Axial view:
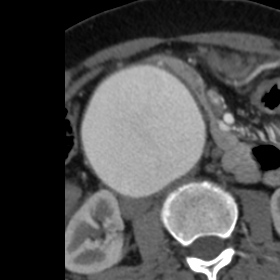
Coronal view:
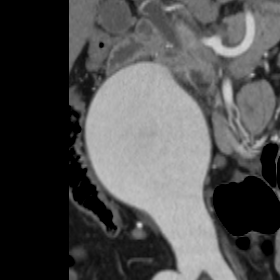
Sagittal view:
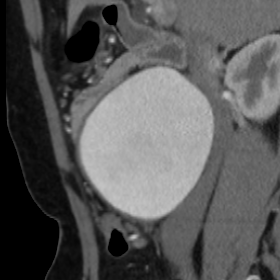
CT angiogram close-ups of the aorta: axial, coronal and sagittal.
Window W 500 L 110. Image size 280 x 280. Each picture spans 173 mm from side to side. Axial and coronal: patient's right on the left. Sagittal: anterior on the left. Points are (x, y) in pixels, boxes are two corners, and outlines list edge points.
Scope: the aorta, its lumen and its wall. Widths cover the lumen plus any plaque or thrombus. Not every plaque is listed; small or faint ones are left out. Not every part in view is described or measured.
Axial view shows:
Abdominal aorta (82, 64)-(206, 197): aneurysm, diameter about 79 mm. Patent lumen: near 200 HU.
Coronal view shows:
Abdominal aorta outline (142, 61) (164, 63) (185, 91) (196, 100) (208, 127) (211, 151) (208, 171) (203, 179) (202, 200) (214, 227) (217, 248) (230, 271) (179, 271) (174, 248) (151, 215) (111, 194) (93, 170) (84, 139) (86, 110) (90, 108) (97, 88) (111, 74) (122, 67): aneurysm, greatest width here about 74 mm.
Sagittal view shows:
Abdominal aorta (79, 67)-(214, 218): aneurysmal, greatest width here about 77 mm.
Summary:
Aneurysm of the abdominal aorta.